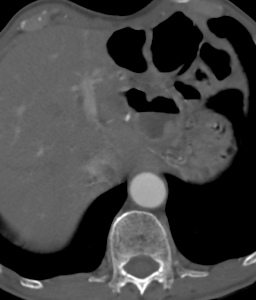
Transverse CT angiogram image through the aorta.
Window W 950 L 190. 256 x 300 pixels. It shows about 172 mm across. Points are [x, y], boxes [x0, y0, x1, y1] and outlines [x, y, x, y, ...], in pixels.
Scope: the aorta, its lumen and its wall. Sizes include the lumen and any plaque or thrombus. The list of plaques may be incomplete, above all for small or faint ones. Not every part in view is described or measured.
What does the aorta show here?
Aorta outline [143, 172, 154, 174, 164, 185, 164, 198, 156, 206, 141, 205, 132, 197, 130, 191, 131, 182, 137, 175]: no aneurysm, dissection or stenosis, about 24 mm across.